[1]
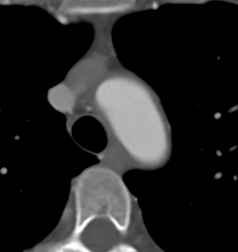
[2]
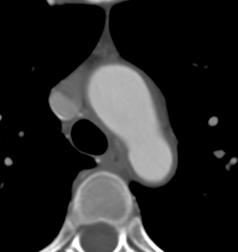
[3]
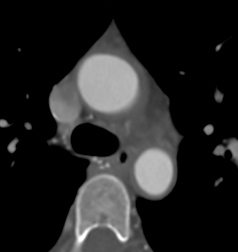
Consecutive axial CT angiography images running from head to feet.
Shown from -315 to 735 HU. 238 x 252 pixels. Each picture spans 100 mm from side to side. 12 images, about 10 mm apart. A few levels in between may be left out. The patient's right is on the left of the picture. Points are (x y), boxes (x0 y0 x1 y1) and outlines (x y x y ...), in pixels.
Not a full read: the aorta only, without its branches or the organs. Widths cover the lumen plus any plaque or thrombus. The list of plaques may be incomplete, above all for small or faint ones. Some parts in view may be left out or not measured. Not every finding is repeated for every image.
Image 1. Aortic arch (96 79 165 161): single lumen, without aneurysm or stenosis, seen along its length, about 20 mm in width.
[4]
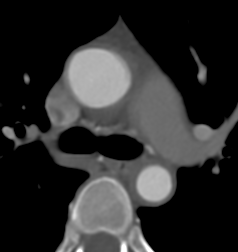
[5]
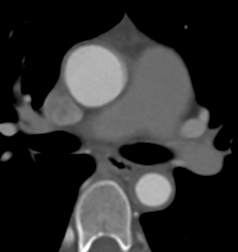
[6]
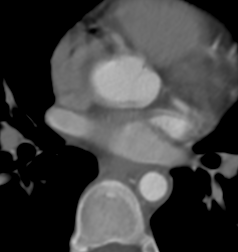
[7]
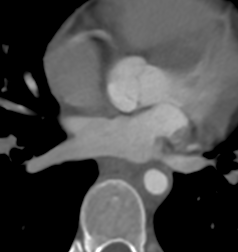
Image 6. Ascending aorta (91 55 159 107): not aneurysmal, dissected or narrowed, about 22 mm wide, cut at a slant. Descending thoracic aorta (139 172 165 199): no aneurysm, dissection or stenosis, measuring 12 by 11 mm.
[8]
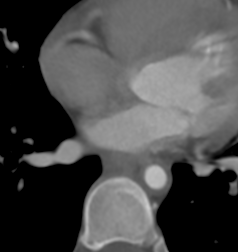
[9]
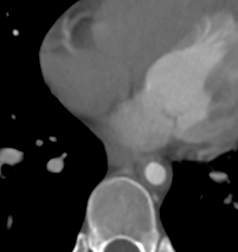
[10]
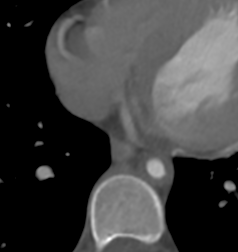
Image 8. Descending thoracic aorta (146 167 165 186): single lumen, without aneurysm or stenosis, 9 x 8 mm.
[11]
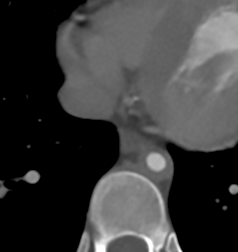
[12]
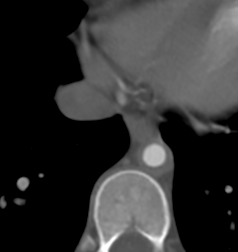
Image 11. Aorta (147 154 164 169): not aneurysmal, dissected or narrowed, measuring 8 by 7 mm.
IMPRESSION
No aneurysm, dissection or stenosis on these images.